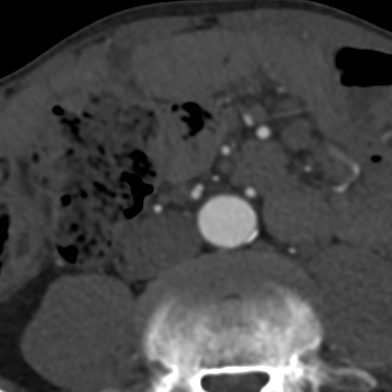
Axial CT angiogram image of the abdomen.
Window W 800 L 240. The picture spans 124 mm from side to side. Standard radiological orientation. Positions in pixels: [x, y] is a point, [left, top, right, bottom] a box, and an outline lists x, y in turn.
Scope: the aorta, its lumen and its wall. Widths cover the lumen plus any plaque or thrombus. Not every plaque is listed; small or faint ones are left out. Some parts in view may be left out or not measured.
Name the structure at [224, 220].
Contrast-filled lumen of the abdominal aorta.
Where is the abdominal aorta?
Outline [220, 195, 239, 197, 254, 212, 256, 232, 233, 247, 215, 245, 200, 232, 200, 210, 209, 199].
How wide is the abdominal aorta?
Measuring 19 by 17 mm.
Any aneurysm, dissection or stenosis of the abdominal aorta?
Single lumen, without aneurysm or stenosis.
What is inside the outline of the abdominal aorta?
Contrast-filled lumen: near 370 HU.